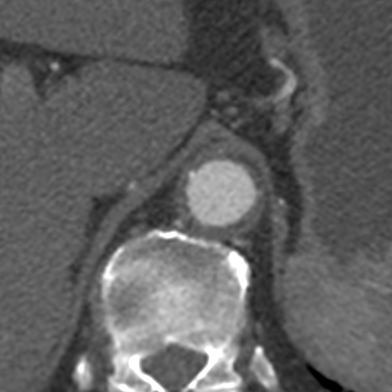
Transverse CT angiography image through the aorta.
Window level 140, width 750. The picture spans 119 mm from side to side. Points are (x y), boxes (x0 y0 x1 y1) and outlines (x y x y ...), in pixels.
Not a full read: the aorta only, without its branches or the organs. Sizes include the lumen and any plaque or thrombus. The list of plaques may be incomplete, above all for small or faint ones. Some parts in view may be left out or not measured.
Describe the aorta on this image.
Aorta (182 158 254 230): not aneurysmal, dissected or narrowed, diameter about 22 mm. Contrast-filled lumen: outline (209 163 232 163 250 179 254 192 247 208 240 208 238 217 222 224 202 221 190 204 191 177). Non-calcified plaque or thrombus: (234 224), on the left posterior side, near 70 HU.